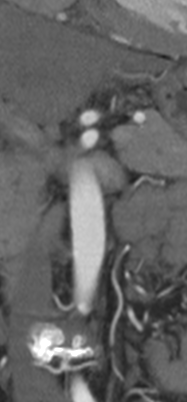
Coronal CT angiography reformat of the abdominal aorta.
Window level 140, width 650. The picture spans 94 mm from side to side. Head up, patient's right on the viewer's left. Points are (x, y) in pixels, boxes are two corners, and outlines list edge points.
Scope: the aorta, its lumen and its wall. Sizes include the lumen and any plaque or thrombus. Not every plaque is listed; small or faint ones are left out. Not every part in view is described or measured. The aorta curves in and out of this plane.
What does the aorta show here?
Abdominal aorta outline (80, 158) (89, 160) (91, 164) (104, 208) (104, 254) (86, 312) (80, 312) (74, 304) (76, 286) (71, 253) (73, 231) (70, 222) (70, 175) (74, 160): single lumen, without aneurysm or stenosis, greatest width here about 17 mm.